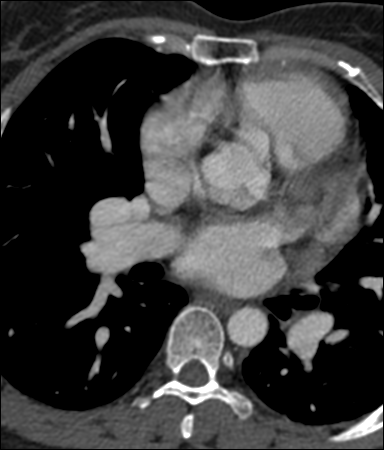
Axial CT angiogram image of the chest.
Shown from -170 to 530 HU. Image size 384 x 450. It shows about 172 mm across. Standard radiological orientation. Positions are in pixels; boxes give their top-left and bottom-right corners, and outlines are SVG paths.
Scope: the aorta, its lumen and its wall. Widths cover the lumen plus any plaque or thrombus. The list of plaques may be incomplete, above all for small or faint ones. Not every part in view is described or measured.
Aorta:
Ascending aorta x1=203 y1=143 x2=267 y2=204: no aneurysm, dissection or stenosis, diameter about 29 mm.
Descending thoracic aorta x1=230 y1=309 x2=264 y2=344: normal, diameter about 16 mm.
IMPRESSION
No aneurysm, dissection or stenosis here.